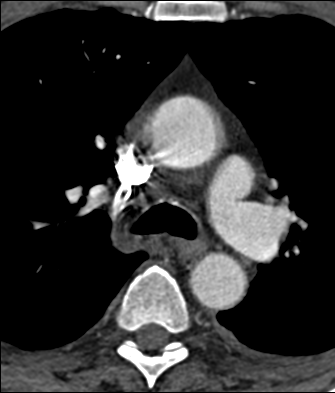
Axial CT angiogram image of the chest.
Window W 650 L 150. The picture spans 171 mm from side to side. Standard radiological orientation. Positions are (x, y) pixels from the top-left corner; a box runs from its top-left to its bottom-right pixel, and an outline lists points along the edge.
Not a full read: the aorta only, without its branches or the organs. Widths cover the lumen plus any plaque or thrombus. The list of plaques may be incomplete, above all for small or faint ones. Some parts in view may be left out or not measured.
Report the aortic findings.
Ascending aorta (149, 97)-(215, 168): borderline calibre; not dissected or narrowed, about 36 mm across. Patent lumen: near 290 HU.
Descending aorta (191, 254)-(245, 308): not aneurysmal, dissected or narrowed, measuring 28 by 27 mm.